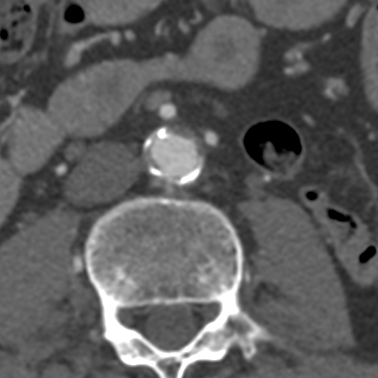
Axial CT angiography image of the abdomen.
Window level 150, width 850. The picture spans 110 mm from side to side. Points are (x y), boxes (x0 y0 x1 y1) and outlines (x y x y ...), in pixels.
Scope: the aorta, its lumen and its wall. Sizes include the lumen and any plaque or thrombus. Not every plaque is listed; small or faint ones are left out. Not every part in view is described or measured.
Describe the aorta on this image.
[{"segment": "abdominal aorta", "location": "(144 127 200 184)", "finding": "no aneurysm, dissection or stenosis", "size": "18 x 16 mm", "patent lumen": "(174 156)", "calcified plaque": "(156 172), along the right posterior wall; (161 133), along the right anterior wall; (185 179), along the left posterior wall"}]